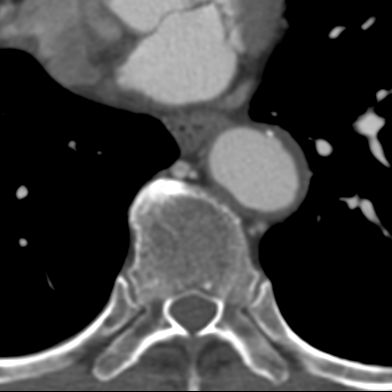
Axial CT angiogram image of the chest.
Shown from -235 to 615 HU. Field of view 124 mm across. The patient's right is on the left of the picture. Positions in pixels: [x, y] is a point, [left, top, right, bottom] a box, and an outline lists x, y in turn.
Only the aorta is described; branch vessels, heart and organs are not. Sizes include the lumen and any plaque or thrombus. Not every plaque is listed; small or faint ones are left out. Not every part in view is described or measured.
FINDINGS
Descending aorta [209, 126, 303, 216]: no aneurysm, dissection or stenosis, diameter about 30 mm. Contrast-filled lumen: [254, 169]. Non-calcified wall material: outline [217, 185, 223, 185, 243, 206, 256, 208, 260, 215, 242, 214, 218, 194], along the right posterior wall; outline [286, 138, 299, 147, 303, 158, 302, 176, 298, 176, 292, 156, 283, 148], on the left side.
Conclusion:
No aneurysm, dissection or stenosis here. Non-calcified plaque or thrombus.